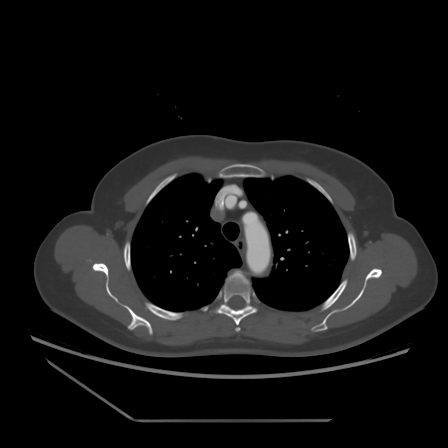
CT of the upper chest, axial slice.
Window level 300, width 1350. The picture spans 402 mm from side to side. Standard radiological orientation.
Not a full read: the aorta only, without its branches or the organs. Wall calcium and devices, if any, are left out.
Aortic parts shown: aortic arch.
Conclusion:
Contrast-enhanced, arterial phase. The aortic blood measures about 540 HU. No aneurysm or dissection.